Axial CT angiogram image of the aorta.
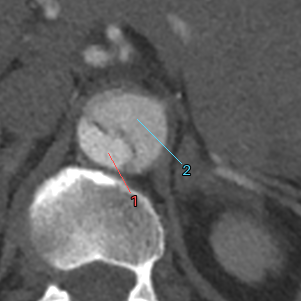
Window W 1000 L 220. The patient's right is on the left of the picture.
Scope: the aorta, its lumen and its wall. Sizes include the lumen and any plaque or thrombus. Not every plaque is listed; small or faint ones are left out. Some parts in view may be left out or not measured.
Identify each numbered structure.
1. True lumen of the aorta.
2. False lumen of the aorta.
Dissection of the aorta.